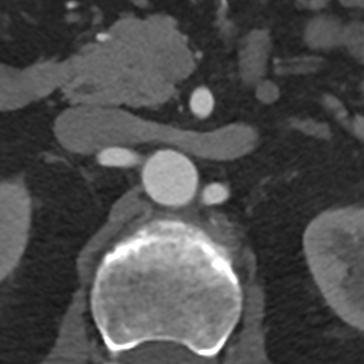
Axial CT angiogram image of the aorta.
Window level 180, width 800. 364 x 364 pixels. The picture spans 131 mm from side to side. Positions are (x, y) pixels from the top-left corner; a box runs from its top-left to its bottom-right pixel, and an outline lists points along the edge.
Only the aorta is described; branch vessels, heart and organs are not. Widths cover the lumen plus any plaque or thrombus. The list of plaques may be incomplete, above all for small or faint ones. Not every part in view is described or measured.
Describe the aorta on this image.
Aorta outline (159, 151) (172, 151) (193, 166) (195, 187) (187, 201) (176, 204) (160, 202) (145, 188) (145, 167): not aneurysmal, dissected or narrowed, diameter about 19 mm. Contrast-filled lumen: about 330 HU.